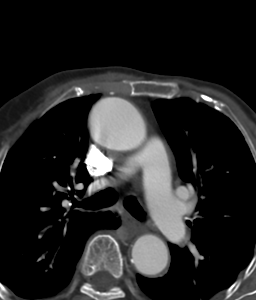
CT angiography of the chest, axial slice.
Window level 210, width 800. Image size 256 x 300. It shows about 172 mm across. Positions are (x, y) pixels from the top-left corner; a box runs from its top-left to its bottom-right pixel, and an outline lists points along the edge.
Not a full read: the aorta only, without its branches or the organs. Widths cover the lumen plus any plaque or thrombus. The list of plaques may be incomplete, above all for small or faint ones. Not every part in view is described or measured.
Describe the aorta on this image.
[{"segment": "ascending aorta", "location": "(91, 98)-(144, 149)", "finding": "no aneurysm, dissection or stenosis", "size": "short axis about 34 mm (oblique cut)"},
{"segment": "descending thoracic aorta", "location": "(130, 235)-(171, 278)", "finding": "single lumen, without aneurysm or stenosis", "size": "about 28 mm across", "contrast-filled lumen": "outline (146, 235) (156, 237) (162, 242) (166, 250) (166, 263) (155, 273) (142, 272) (137, 268) (132, 258) (133, 248) (136, 242), near 350 HU", "non-calcified wall material": "outline (168, 249) (171, 255) (171, 263) (168, 270) (163, 275) (156, 278) (148, 278) (140, 274) (155, 274) (159, 272) (167, 263), on the left posterior side", "wall calcification": "(132, 260), along the right wall"}]